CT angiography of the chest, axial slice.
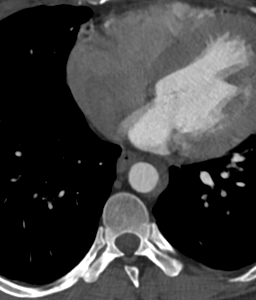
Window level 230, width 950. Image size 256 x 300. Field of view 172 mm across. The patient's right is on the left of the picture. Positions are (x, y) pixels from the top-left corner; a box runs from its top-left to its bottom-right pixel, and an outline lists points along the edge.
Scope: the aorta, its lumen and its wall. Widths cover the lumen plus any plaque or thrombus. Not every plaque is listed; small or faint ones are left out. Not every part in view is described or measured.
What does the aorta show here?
Descending aorta (129, 155)-(168, 194): non-enhancing wall thickening beside the lumen, diameter about 26 mm. Lumen: (143, 177), along the right wall, taking 60% of the vessel's area, about 390 HU. Wall thickening: outline (146, 155) (154, 156) (159, 159) (168, 175) (167, 183) (164, 188) (153, 194) (148, 193) (155, 187) (159, 179) (157, 170) (147, 162) (135, 161), on the left side.